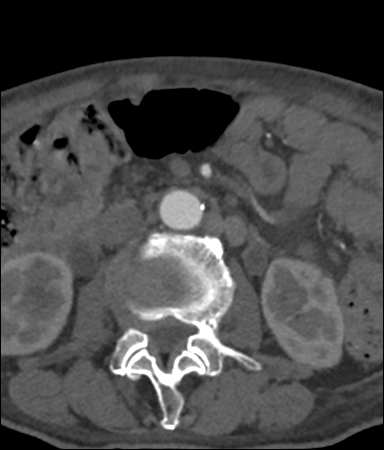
Transverse CT angiogram image through the abdomen.
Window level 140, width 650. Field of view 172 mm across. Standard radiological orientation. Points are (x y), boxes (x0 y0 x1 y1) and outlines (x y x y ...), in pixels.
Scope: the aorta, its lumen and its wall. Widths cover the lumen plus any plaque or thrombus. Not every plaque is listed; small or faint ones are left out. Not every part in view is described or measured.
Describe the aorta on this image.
Abdominal aorta outline (189 191 196 191 200 195 201 214 198 221 187 228 167 224 161 215 164 198 173 192): single lumen, without aneurysm or stenosis, about 18 mm across.